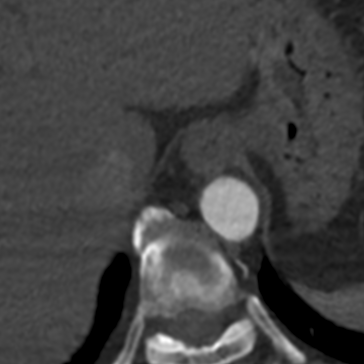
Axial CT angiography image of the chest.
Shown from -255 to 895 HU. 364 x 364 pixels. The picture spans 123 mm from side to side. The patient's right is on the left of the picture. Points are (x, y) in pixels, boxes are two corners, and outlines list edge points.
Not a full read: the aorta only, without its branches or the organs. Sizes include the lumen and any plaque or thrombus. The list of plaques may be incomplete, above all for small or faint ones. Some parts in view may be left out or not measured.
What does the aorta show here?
[{"segment": "descending thoracic aorta", "location": "(201, 177)-(257, 241)", "finding": "not aneurysmal, dissected or narrowed", "size": "measuring 22 by 19 mm"}]